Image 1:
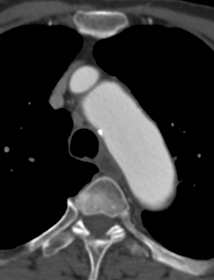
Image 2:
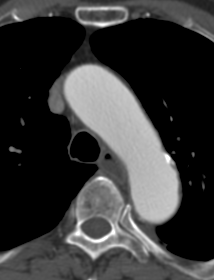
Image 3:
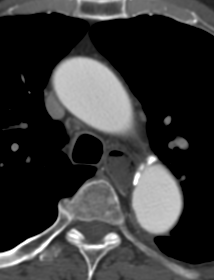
Axial CT angiography series of the aorta from top to bottom.
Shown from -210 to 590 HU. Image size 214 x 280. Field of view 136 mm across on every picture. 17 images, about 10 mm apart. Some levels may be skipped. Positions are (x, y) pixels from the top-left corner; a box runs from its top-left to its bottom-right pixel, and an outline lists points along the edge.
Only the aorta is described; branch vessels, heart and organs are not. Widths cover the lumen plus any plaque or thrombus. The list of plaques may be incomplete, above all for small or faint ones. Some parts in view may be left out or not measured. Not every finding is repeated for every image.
Image 1. Aortic arch outline (87, 68) (96, 72) (96, 86) (103, 83) (116, 84) (159, 133) (173, 171) (171, 190) (159, 204) (145, 203) (134, 193) (123, 169) (85, 113) (84, 100) (89, 91) (71, 89) (71, 79): no aneurysm, dissection or stenosis, cut lengthwise, about 32 mm wide. Wall calcification: (100, 131).
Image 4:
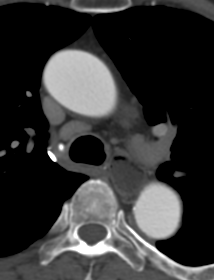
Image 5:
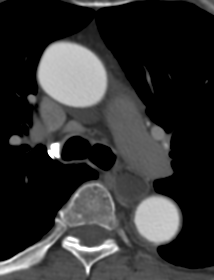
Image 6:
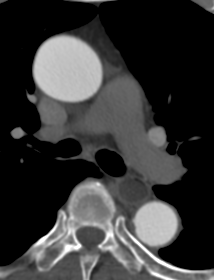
Image 5. Ascending aorta (38, 42)-(106, 106): wider than usual, about 42 mm across. Descending aorta (135, 197)-(178, 241): no aneurysm, dissection or stenosis, diameter about 28 mm.
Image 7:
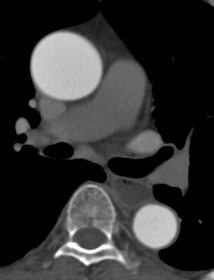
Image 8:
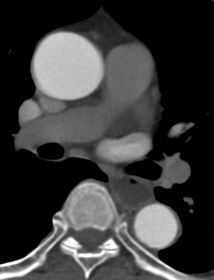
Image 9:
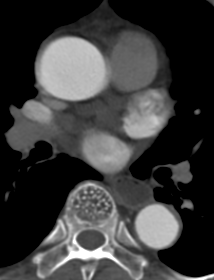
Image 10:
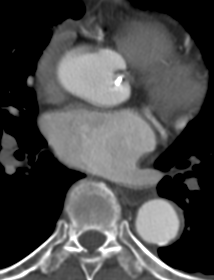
Image 7. Ascending aorta (32, 33)-(100, 98): mild dilatation, diameter about 43 mm. Descending aorta (134, 205)-(175, 246): single lumen, without aneurysm or stenosis, measuring 28 by 26 mm.
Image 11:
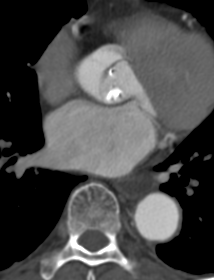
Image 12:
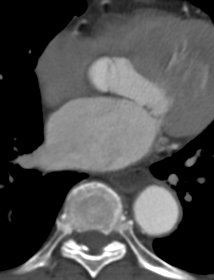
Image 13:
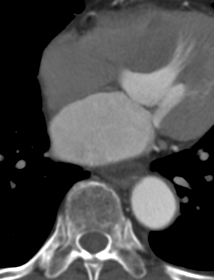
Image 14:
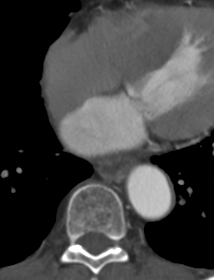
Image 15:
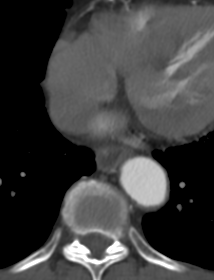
Image 11. Descending aorta (135, 194)-(178, 239): no aneurysm, dissection or stenosis, measuring 30 by 27 mm.
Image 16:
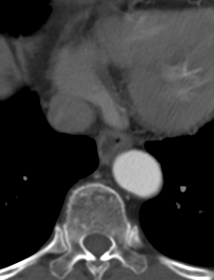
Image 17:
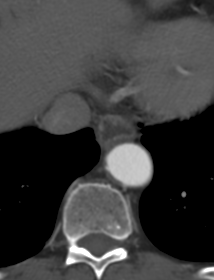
Image 16. Descending aorta (114, 151)-(160, 194): no aneurysm, dissection or stenosis, about 26 mm wide, cut at a slant.
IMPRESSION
Mild dilatation of the ascending aorta and descending aorta, seen from images 4 to 9. No dissection or stenosis on these images. Atherosclerosis, with aortic wall calcification.